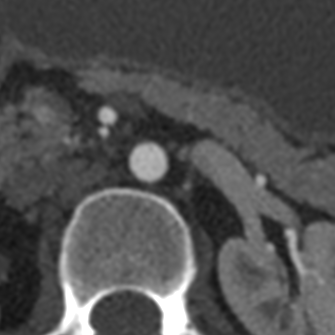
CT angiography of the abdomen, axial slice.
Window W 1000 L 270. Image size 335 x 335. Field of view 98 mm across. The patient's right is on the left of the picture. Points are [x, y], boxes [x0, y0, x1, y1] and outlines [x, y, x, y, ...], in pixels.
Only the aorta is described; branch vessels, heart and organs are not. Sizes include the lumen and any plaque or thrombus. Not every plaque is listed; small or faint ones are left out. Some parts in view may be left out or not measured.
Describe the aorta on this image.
[{"segment": "abdominal aorta", "location": "outline [145, 145, 153, 145, 163, 155, 163, 169, 155, 177, 142, 177, 132, 167, 132, 155]", "finding": "normal", "size": "measuring 10 by 9 mm"}]